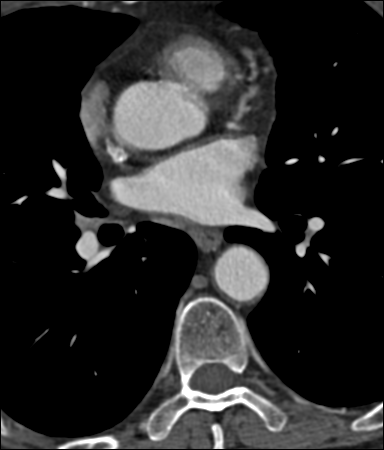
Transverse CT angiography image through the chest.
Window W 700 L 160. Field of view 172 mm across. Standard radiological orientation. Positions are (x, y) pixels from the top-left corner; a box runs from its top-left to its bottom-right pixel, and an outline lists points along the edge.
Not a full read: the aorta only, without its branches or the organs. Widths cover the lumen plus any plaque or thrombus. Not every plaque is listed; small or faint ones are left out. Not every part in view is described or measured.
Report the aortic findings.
Proximal ascending aorta: (114, 80)-(206, 149)
- finding: not aneurysmal, dissected or narrowed
- size: short axis about 31 mm (oblique cut)
Descending thoracic aorta: (215, 246)-(267, 303)
- finding: no aneurysm, dissection or stenosis
- size: diameter about 24 mm
- patent lumen: near 290 HU